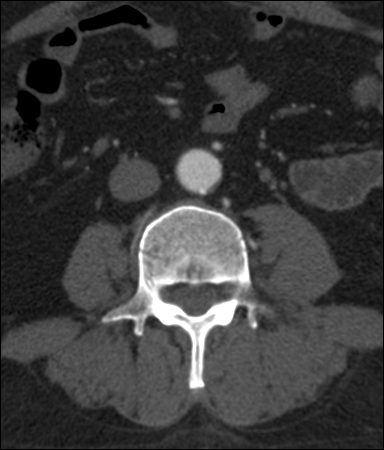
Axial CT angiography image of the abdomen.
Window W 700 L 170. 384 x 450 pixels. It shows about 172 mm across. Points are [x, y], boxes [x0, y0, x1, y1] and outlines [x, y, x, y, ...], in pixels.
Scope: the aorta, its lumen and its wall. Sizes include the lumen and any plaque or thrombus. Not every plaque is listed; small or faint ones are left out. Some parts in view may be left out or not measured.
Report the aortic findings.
Abdominal aorta [177, 150, 221, 194]: no aneurysm, dissection or stenosis, about 19 mm across.